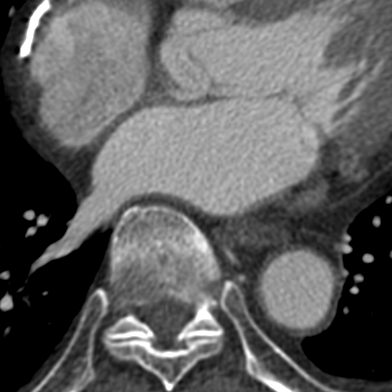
CT angiography of the chest, axial slice.
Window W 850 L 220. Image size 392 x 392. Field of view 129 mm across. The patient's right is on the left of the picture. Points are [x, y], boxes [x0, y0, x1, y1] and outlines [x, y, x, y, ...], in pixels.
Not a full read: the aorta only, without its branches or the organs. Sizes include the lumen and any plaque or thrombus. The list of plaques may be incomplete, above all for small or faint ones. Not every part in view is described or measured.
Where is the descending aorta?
[252, 248, 338, 334].
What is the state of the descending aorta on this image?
Single lumen, without aneurysm or stenosis.
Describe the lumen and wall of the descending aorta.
Contrast-filled lumen: outline [301, 250, 320, 258, 332, 274, 328, 308, 314, 326, 306, 328, 286, 326, 273, 318, 260, 289, 264, 272, 276, 258], about 300 HU. Non-calcified plaque or thrombus: [259, 306], along the right wall; [333, 301], on the left side.
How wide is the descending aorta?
Measuring 29 by 28 mm.